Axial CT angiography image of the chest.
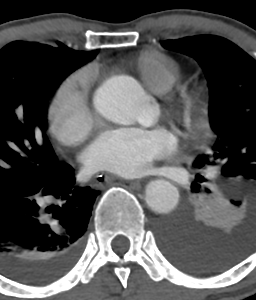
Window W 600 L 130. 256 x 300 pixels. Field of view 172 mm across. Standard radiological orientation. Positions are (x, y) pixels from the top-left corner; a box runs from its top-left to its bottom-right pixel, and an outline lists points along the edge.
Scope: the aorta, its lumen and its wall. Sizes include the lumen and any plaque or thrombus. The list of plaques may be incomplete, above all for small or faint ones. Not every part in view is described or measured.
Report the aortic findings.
[{"segment": "descending aorta", "location": "(146, 179)-(178, 212)", "finding": "not aneurysmal, dissected or narrowed", "size": "about 23 mm across", "patent lumen": "near 250 HU"}]